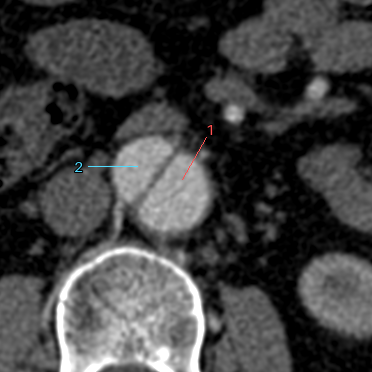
Axial CT angiography image of the abdomen.
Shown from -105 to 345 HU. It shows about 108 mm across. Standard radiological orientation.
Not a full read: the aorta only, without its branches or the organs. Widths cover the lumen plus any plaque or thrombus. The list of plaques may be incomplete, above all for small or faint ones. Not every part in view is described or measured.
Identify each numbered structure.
1. False lumen of the abdominal aorta.
2. True lumen of the abdominal aorta.
Dissection of the abdominal aorta.